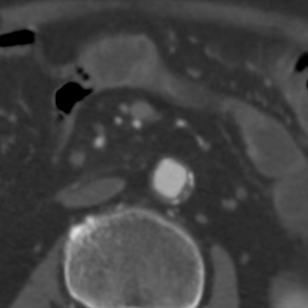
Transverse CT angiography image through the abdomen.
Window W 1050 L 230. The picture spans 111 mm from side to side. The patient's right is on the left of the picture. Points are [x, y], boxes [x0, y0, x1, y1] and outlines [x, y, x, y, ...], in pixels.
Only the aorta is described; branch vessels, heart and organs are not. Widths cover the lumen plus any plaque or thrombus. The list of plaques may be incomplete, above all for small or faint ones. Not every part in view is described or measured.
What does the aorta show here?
Abdominal aorta [155, 159, 193, 200]: not aneurysmal, dissected or narrowed, about 13 mm wide, cut at a slant. Patent lumen: [170, 179], near 390 HU.